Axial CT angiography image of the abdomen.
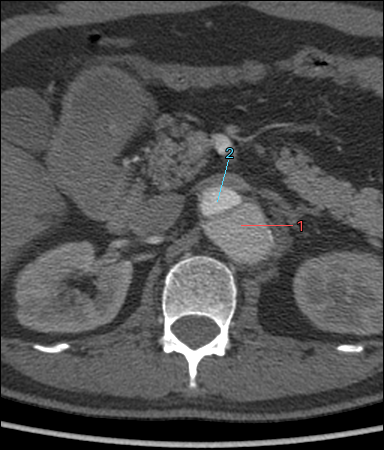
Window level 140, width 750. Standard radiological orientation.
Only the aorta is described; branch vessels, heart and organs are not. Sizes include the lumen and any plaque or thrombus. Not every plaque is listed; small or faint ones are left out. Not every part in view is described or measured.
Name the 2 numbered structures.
1. False lumen of the abdominal aorta.
2. True lumen of the abdominal aorta.
Dissection of the abdominal aorta.